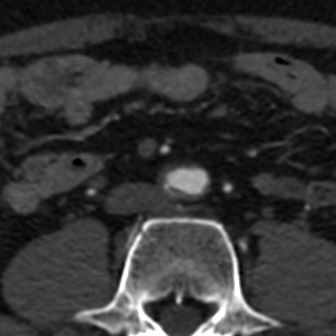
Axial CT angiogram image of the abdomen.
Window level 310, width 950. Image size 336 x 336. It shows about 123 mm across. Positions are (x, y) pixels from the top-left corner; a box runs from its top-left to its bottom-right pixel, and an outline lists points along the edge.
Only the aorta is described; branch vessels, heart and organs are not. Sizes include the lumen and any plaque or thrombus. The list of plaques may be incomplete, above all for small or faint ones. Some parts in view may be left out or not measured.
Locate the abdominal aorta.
Outline (175, 162) (192, 162) (203, 169) (207, 184) (200, 195) (183, 201) (176, 201) (170, 195) (162, 184) (162, 173).
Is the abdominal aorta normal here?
Wall thickened by plaque or thrombus, with at most mild narrowing of the lumen.
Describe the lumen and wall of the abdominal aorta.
Patent lumen: outline (177, 169) (201, 169) (207, 176) (202, 191) (189, 194) (168, 186) (167, 176), 55% of the cross-section, about 450 HU. Non-calcified plaque or thrombus: (178, 165), on the anterior side; (179, 196), on the posterior side.
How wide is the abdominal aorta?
17 x 15 mm.